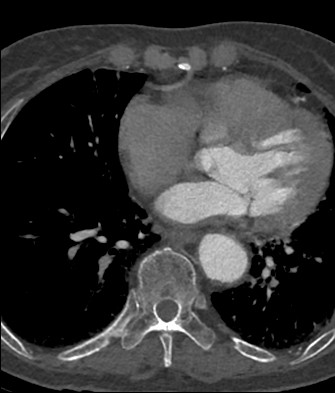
CT angiogram of the chest, axial slice.
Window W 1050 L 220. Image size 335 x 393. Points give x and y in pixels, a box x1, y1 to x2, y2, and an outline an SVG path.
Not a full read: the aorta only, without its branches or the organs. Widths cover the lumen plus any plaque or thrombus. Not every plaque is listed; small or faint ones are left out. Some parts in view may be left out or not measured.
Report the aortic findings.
Descending thoracic aorta x1=195 y1=231 x2=251 y2=285: no dissection or stenosis seen. Lumen: outline M208 234H220L230 238L245 253L247 262L244 270L232 281H222L218 278L209 277L204 270L199 258V249Z. Non-calcified plaque or thrombus: outline M240 244L244 246L251 260L248 273L239 282L230 285L212 282L211 278L222 282H232L245 270L248 259L246 253L239 246Z, on the left posterior side, near 70 HU.